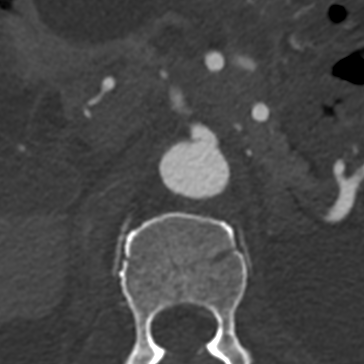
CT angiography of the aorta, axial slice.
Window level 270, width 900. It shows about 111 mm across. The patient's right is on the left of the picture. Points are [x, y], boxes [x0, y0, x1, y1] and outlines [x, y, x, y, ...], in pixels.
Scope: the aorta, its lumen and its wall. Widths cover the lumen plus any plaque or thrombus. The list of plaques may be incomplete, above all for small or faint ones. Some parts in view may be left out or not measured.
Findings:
Aorta outline [197, 135, 210, 137, 226, 162, 224, 187, 210, 196, 187, 196, 175, 191, 161, 175, 164, 155, 177, 144, 188, 144]: not aneurysmal, dissected or narrowed, 20 x 18 mm.
IMPRESSION
No aneurysm, dissection or stenosis here.